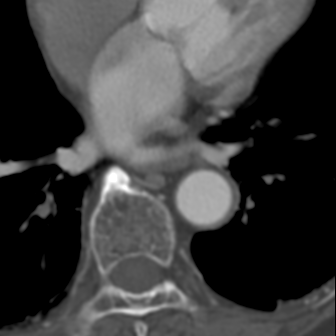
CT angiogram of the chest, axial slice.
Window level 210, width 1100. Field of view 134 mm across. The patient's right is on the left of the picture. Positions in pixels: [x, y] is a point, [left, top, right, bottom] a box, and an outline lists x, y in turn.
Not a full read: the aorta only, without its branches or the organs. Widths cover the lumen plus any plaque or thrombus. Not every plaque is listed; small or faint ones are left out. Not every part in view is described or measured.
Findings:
Descending thoracic aorta [179, 172, 229, 223]: single lumen, without aneurysm or stenosis, 21 x 20 mm.
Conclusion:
No aneurysm, dissection or stenosis here.